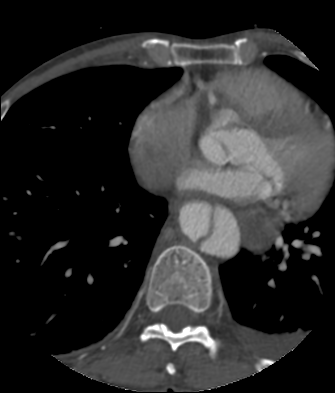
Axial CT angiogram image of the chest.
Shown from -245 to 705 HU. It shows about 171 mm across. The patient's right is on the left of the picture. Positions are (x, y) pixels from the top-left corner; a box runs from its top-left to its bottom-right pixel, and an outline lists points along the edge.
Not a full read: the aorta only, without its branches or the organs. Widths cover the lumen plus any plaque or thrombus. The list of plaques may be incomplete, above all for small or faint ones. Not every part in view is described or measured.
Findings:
Descending thoracic aorta (179, 203)-(239, 256): dissected, with a true and a false lumen, short axis about 23 mm (oblique cut). True lumen: (195, 219), on the right anterior side. False lumen: outline (220, 208) (224, 208) (232, 215) (239, 232) (236, 250) (229, 256) (208, 253) (200, 247) (202, 242) (214, 232) (214, 217), along the left posterior wall, near 330 HU.
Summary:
Dissection of the descending thoracic aorta.